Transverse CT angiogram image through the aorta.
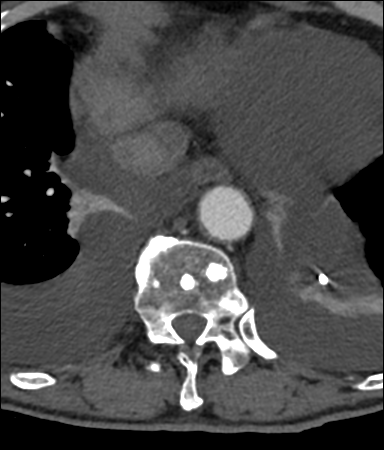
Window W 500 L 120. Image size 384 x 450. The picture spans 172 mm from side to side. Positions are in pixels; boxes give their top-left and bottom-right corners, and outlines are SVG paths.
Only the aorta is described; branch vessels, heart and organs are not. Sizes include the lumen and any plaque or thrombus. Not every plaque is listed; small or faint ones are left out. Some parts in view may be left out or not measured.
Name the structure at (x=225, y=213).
Lumen of the aorta.
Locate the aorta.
Outline M216 188L233 189L251 210L249 226L238 237L221 239L213 236L201 221V201Z.
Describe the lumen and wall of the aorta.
Lumen: about 220 HU.
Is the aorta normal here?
Single lumen, without aneurysm or stenosis.
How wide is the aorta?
Diameter about 23 mm.